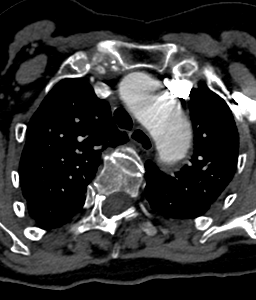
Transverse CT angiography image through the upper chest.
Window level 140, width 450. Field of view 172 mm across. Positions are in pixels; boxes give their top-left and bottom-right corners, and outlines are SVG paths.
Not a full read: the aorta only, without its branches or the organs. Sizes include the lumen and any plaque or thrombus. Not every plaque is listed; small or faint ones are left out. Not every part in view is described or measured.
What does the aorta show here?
[{"segment": "aortic arch", "location": "outline M133 72L147 74L151 78L159 81L165 89H168L179 101L180 108L189 123V146L185 155L172 163L164 162L159 158L155 141L149 131L133 115L120 98L119 84L128 74Z", "finding": "single lumen, without aneurysm or stenosis", "size": "cut lengthwise, about 29 mm wide"}]